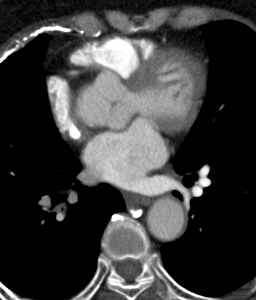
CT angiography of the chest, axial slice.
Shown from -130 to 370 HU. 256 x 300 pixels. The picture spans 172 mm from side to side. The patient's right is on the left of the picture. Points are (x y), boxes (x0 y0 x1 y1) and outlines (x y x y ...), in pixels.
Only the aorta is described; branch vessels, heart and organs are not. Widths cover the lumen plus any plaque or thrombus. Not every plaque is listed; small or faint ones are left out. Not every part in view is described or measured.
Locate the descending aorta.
Outline (162 196 170 196 179 200 185 207 187 213 187 221 183 230 176 236 170 238 162 238 153 234 147 227 145 221 145 213 149 204 156 198).
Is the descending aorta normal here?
Single lumen, without aneurysm or stenosis.
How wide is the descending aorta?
About 29 mm across.
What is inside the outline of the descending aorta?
Lumen: outline (167 198 180 206 183 221 180 230 173 237 162 238 153 233 148 219 154 204 160 199). Non-calcified plaque or thrombus: (149 208), along the right wall; (185 214), along the left anterior wall.